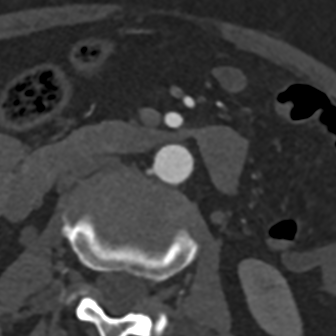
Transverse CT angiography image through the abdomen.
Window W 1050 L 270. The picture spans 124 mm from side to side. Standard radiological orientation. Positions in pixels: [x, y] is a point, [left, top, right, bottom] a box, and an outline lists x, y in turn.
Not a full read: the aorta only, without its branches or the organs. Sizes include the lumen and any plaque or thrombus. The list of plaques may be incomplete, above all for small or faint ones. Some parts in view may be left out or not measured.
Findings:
Abdominal aorta [156, 145, 191, 180]: not aneurysmal, dissected or narrowed, about 14 mm across.
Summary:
No aneurysm, dissection or stenosis here.